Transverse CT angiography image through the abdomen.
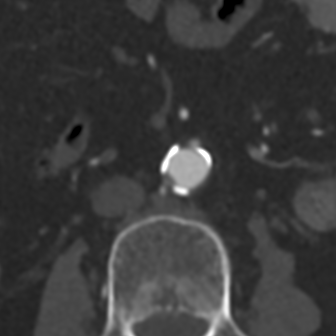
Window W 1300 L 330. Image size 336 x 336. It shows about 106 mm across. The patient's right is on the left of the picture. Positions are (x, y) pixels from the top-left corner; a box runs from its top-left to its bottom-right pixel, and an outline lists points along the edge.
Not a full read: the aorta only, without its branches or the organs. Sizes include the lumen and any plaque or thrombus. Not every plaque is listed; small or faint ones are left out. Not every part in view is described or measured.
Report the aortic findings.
Abdominal aorta: outline (187, 143) (198, 143) (211, 156) (211, 170) (188, 195) (178, 195) (161, 173) (161, 165) (175, 145)
- finding: single lumen, without aneurysm or stenosis
- size: 17 x 14 mm
- contrast-filled lumen: about 550 HU
- calcified plaque: (174, 150), along the right anterior wall; (182, 190), along the posterior wall; (205, 154), along the left anterior wall